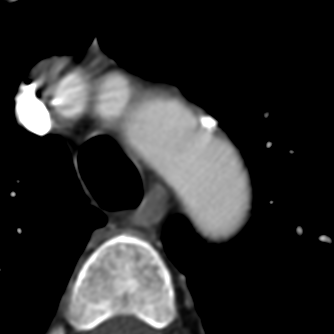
CT angiography of the upper chest, axial slice.
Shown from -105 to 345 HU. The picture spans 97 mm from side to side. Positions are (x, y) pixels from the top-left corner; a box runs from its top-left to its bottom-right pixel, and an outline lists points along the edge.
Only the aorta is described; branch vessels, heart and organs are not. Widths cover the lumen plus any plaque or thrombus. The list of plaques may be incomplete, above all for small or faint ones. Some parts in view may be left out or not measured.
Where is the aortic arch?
Outline (110, 75) (120, 75) (127, 82) (128, 109) (145, 100) (177, 100) (191, 114) (205, 114) (215, 124) (215, 136) (233, 151) (245, 180) (245, 208) (230, 233) (207, 235) (177, 191) (128, 140) (126, 115) (103, 115) (98, 110) (101, 84).
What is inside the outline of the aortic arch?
Patent lumen: near 200 HU. Wall calcification: (206, 121).
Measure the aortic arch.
Cut lengthwise, about 20 mm wide.
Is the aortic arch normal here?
No aneurysm, dissection or stenosis.